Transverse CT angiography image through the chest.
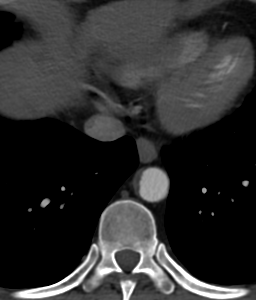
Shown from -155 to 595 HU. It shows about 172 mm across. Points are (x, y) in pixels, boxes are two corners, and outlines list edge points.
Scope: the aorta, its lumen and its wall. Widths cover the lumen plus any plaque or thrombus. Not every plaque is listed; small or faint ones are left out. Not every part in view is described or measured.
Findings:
Descending thoracic aorta (134, 168)-(167, 200): no aneurysm, dissection or stenosis, diameter about 23 mm. Non-calcified plaque or thrombus: (138, 176), along the right wall.
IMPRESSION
No aneurysm, dissection or stenosis here. Atherosclerosis, with non-calcified plaque or thrombus.